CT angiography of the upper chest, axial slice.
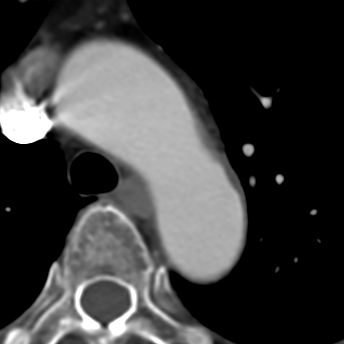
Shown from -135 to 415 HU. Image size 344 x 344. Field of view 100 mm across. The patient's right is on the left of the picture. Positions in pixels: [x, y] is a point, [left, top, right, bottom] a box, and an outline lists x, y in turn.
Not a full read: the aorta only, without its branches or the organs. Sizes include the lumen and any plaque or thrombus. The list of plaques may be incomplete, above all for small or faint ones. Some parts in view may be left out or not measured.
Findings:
Aortic arch outline [87, 44, 123, 44, 139, 51, 185, 97, 201, 144, 222, 166, 242, 207, 240, 247, 233, 261, 217, 275, 193, 277, 184, 273, 165, 251, 154, 199, 145, 178, 132, 165, 78, 135, 55, 116, 53, 95, 59, 75, 71, 56]: not aneurysmal, dissected or narrowed, seen along its length, about 29 mm in width. Patent lumen: about 250 HU.
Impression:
No aneurysm, dissection or stenosis here.